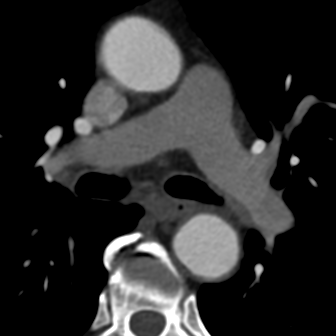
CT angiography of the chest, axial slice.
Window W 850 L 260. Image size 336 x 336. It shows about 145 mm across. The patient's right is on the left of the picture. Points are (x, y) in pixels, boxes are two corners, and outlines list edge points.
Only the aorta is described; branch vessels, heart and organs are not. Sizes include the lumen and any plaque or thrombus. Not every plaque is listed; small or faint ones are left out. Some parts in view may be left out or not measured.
Aorta:
Ascending aorta (101, 16)-(181, 90): no aneurysm, dissection or stenosis, diameter about 33 mm.
Descending thoracic aorta (174, 214)-(237, 277): not aneurysmal, dissected or narrowed, about 27 mm across. Patent lumen: near 390 HU.
Summary:
No aneurysm, dissection or stenosis here.